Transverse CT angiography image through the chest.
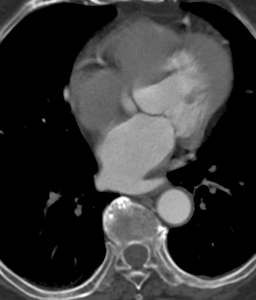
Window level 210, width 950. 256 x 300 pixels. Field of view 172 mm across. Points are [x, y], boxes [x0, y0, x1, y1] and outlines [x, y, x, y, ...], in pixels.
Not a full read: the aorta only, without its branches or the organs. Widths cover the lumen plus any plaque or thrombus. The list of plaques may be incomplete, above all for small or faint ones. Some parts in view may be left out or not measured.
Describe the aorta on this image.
Descending thoracic aorta outline [171, 190, 181, 192, 186, 196, 189, 202, 188, 214, 179, 222, 170, 222, 166, 220, 158, 209, 158, 204, 162, 196]: single lumen, without aneurysm or stenosis, diameter about 22 mm.